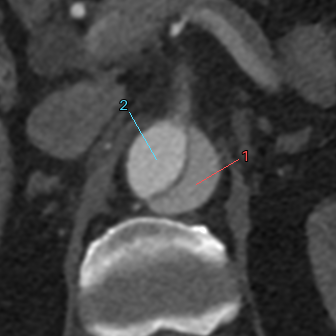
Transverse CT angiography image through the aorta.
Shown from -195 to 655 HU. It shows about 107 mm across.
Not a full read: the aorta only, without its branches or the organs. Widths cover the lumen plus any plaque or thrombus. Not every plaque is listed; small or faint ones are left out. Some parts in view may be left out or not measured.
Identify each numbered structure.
1. False lumen of the aorta.
2. True lumen of the aorta.
Dissection of the aorta.